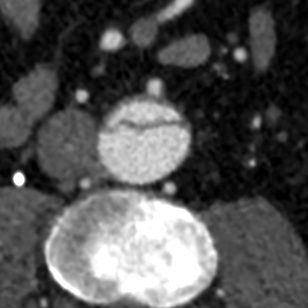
Transverse CT angiogram image through the abdomen.
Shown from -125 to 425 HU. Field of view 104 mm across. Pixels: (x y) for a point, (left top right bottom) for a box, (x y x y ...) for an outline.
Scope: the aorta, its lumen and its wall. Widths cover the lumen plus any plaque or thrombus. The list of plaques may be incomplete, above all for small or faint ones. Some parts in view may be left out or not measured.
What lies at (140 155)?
False lumen of the abdominal aorta.
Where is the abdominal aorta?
(100 102 188 183).
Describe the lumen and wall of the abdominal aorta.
True lumen: outline (132 102 154 102 172 108 178 118 160 117 136 123 124 117 115 127 109 125 112 116), on the anterior side. False lumen: (140 155), on the posterior side, about 310 HU.
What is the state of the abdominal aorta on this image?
Dissected, with a true and a false lumen.
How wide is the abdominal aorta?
Diameter about 28 mm.